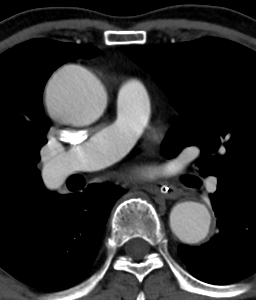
CT angiography of the chest, axial slice.
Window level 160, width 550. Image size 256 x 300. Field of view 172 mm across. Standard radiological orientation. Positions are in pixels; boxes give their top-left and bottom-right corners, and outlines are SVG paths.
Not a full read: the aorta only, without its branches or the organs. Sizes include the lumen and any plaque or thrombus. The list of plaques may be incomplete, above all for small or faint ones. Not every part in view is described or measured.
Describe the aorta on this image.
Ascending aorta: x1=46 y1=65 x2=106 y2=125
- finding: wider than usual
- size: diameter about 40 mm
Descending aorta: x1=169 y1=198 x2=213 y2=242
- finding: no aneurysm, dissection or stenosis
- size: about 30 mm across
- lumen: (x=197, y=216), near 250 HU
- non-calcified wall material: outline M185 198L200 199L210 207L213 214V226L209 234L208 230L211 218L207 208L198 202H177Z, on the left anterior side, about 60 HU